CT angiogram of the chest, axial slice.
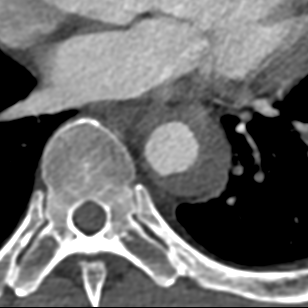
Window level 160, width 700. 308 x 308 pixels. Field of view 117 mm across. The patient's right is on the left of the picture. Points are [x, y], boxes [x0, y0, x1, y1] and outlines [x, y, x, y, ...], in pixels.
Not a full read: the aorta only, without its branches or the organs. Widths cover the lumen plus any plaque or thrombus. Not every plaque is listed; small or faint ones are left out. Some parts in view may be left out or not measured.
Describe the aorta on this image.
Descending thoracic aorta [143, 109, 228, 192]: non-enhancing thickening of the wall that narrows the lumen, measuring 35 by 32 mm. Lumen: outline [173, 122, 186, 125, 193, 134, 198, 144, 197, 157, 185, 170, 161, 175, 147, 159, 145, 146, 156, 128], on the right side, taking 35% of the vessel's area, about 310 HU. Wall thickening: [208, 169], nearly circumferential.